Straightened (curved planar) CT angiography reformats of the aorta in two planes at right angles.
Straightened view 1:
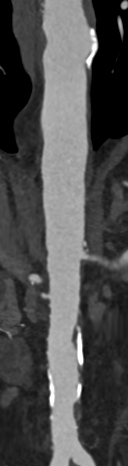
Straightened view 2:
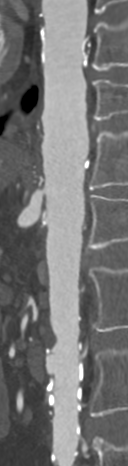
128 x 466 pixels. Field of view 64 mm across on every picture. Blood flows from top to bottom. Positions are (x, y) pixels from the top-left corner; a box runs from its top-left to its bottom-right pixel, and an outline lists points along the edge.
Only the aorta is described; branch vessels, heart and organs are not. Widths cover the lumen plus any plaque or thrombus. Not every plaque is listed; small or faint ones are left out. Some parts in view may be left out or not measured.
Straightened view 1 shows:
Aorta from the descending thoracic part to the abdominal part outline (44, 0) (88, 0) (94, 45) (86, 73) (85, 171) (90, 177) (84, 192) (83, 230) (90, 256) (79, 265) (77, 323) (83, 363) (78, 381) (81, 415) (76, 421) (79, 442) (91, 458) (69, 465) (51, 462) (46, 339) (51, 309) (40, 124) (45, 79) (39, 24): single lumen, without aneurysm or stenosis, greatest width here about 25 mm. Non-calcified wall material: outline (83, 0) (89, 1) (91, 22) (88, 22) (85, 15); (87, 177). Wall calcification: (52, 398); (52, 417); (79, 389); (80, 355); (89, 60).
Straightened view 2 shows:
Aorta from the descending thoracic part to the abdominal part outline (41, 0) (87, 0) (85, 35) (91, 45) (89, 65) (83, 72) (92, 159) (84, 174) (85, 227) (78, 280) (78, 340) (84, 371) (77, 415) (81, 436) (73, 465) (52, 462) (52, 407) (47, 389) (51, 376) (45, 367) (51, 332) (47, 230) (26, 212) (43, 172): no aneurysm, dissection or stenosis, greatest width here about 26 mm. Non-calcified wall material: (51, 340). Wall calcification: (42, 33); (49, 387); (85, 62).
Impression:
No aneurysm, dissection or stenosis here. Atherosclerosis, with calcified plaque and non-calcified plaque or thrombus.